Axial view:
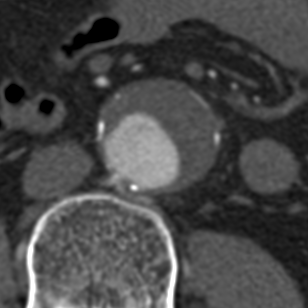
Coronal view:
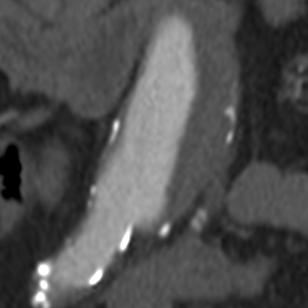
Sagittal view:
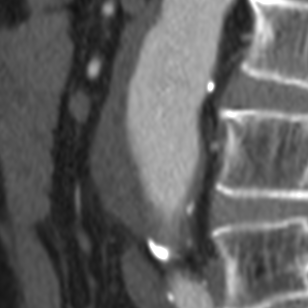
Enlarged CT angiography views of one spot on the aorta in three planes.
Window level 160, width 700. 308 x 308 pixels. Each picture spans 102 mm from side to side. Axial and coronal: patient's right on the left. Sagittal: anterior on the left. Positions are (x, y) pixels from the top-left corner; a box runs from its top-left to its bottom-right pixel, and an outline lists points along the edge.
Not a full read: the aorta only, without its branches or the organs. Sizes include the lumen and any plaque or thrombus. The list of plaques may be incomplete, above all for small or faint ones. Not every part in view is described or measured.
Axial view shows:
Abdominal aorta (98, 80)-(215, 194): aneurysmal, 39 x 38 mm. Contrast-filled lumen: (141, 152), on the right posterior side, about 260 HU. Non-calcified plaque or thrombus: outline (149, 80) (174, 82) (190, 90) (208, 110) (215, 131) (212, 154) (204, 170) (184, 188) (164, 194) (153, 194) (152, 189) (175, 178) (177, 153) (155, 121) (137, 113) (127, 115) (108, 138) (104, 137) (104, 110) (108, 104) (112, 100) (123, 100) (128, 86), on the left anterior side, about 30 HU. Calcified plaque: (101, 126), on the right side; (134, 187), on the right posterior side.
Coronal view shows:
Abdominal aorta (86, 15)-(239, 230): aneurysmal dilatation, greatest width here about 36 mm. Contrast-filled lumen: (141, 167). Non-calcified plaque or thrombus: (120, 120); (202, 132). Calcified plaque: (116, 125); (128, 230).
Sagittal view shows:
Abdominal aorta (151, 0)-(231, 30): not aneurysmal, dissected or narrowed, only partly in this plane.
Abdominal aorta (91, 27)-(220, 238): aneurysm, greatest width here about 36 mm. Contrast-filled lumen: (168, 94). Non-calcified plaque or thrombus: (118, 175); (201, 162). Calcified plaque: (210, 86).
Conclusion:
Aneurysm of the abdominal aorta. Calcified plaque and non-calcified plaque or thrombus.